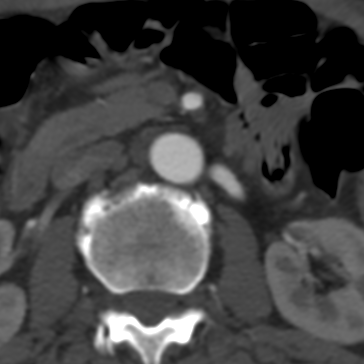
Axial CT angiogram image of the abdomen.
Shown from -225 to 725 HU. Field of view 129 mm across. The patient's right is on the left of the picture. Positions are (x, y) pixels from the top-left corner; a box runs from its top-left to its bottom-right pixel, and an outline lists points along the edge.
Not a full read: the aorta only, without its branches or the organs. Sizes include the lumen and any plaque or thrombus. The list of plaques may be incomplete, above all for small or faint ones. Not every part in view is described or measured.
FINDINGS
Abdominal aorta outline (164, 134) (187, 136) (199, 146) (202, 169) (193, 180) (168, 180) (150, 162) (150, 148): not aneurysmal, dissected or narrowed, measuring 20 by 17 mm. Patent lumen: near 430 HU.
IMPRESSION
No aneurysm, dissection or stenosis here.